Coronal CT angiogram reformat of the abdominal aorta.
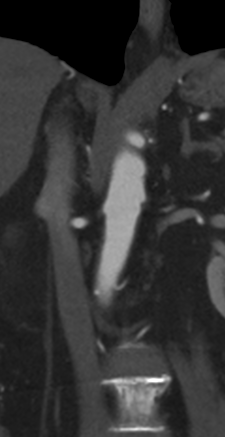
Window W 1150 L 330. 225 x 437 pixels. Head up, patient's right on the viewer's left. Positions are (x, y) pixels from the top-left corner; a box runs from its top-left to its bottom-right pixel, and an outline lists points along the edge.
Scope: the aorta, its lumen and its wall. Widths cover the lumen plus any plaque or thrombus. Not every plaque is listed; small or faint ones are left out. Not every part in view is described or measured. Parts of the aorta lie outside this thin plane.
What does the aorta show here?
Abdominal aorta outline (123, 154) (132, 154) (142, 163) (140, 176) (142, 199) (138, 203) (138, 213) (134, 217) (131, 236) (120, 266) (114, 273) (112, 283) (101, 285) (103, 279) (101, 264) (107, 241) (107, 221) (109, 219) (105, 205) (109, 199) (111, 183) (117, 168) (115, 165): no aneurysm, dissection or stenosis.